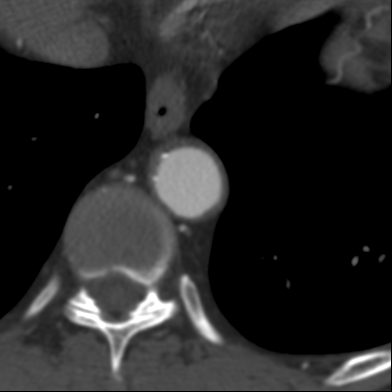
Transverse CT angiogram image through the chest.
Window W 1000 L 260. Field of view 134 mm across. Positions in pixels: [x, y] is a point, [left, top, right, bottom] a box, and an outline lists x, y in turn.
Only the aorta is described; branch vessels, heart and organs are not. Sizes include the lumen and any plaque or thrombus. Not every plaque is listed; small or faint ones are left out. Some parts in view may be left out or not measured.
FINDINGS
Descending aorta [152, 148, 220, 216]: no aneurysm, dissection or stenosis, measuring 25 by 22 mm.
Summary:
No aneurysm, dissection or stenosis here.